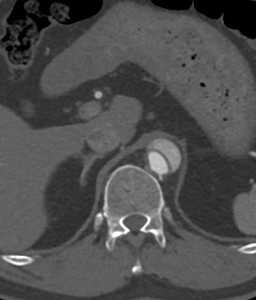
CT angiogram of the aorta, axial slice.
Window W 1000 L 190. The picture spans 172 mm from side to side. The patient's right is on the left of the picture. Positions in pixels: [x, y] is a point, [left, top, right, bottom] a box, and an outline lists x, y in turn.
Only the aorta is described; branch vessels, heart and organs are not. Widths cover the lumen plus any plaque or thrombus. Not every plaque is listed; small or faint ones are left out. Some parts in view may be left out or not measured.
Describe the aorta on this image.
Aorta [148, 139, 179, 174]: dissection, with two lumens, about 23 mm across. True lumen: [157, 163], on the right posterior side. False lumen: [170, 151], on the left anterior side, about 260 HU.